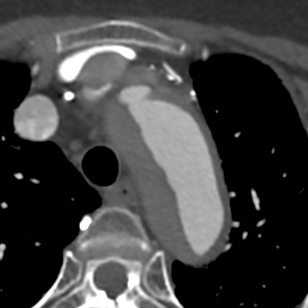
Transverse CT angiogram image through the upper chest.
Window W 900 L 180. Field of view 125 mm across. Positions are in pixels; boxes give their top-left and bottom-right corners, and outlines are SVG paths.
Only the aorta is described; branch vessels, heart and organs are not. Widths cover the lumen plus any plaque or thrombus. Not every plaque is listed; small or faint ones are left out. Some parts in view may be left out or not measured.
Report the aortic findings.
Aortic arch x1=119 y1=74 x2=223 y2=254: dissection, with two lumens, seen along its length, about 29 mm in width. True lumen: outline M139 85L149 87L150 100H162L184 110L204 150L222 204L223 219L217 237L203 254H197L191 248L181 223L177 195L168 183L165 171L153 158L139 124L130 113L129 105L122 102V90Z. False lumen: outline M140 74L162 75L169 80L179 95V105L162 99H150L152 90L146 84L124 86L132 77Z; outline M120 102L128 105L129 113L138 124L152 158L164 171L167 183L176 195L180 223L189 242L186 246L165 244L150 229L149 209L139 173L119 127Z.